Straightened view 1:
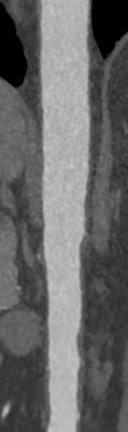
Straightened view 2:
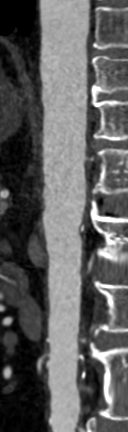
Straightened (curved planar) CT angiogram reformats of the aorta in two planes at right angles.
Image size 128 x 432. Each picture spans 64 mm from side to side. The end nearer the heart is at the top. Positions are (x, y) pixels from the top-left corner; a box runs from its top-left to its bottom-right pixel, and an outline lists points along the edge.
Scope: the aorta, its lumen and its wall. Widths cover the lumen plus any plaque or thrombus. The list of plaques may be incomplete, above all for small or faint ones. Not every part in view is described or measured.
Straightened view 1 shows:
Aorta from the descending thoracic part to the abdominal part outline (40, 0) (88, 0) (89, 167) (83, 205) (88, 229) (85, 249) (79, 255) (84, 271) (79, 278) (83, 308) (79, 330) (85, 392) (77, 431) (46, 431) (43, 384) (47, 359) (43, 348) (49, 335) (49, 303) (47, 267) (40, 251) (45, 226): not aneurysmal, dissected or narrowed, up to about 24 mm wide on this picture. Non-calcified plaque or thrombus: (45, 387); (81, 372); (82, 247).
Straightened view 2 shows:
Aorta from the descending thoracic part to the abdominal part outline (40, 0) (89, 2) (86, 240) (79, 298) (84, 331) (78, 333) (86, 372) (77, 431) (49, 431) (43, 402) (49, 262) (42, 259) (48, 253) (38, 224) (45, 206): single lumen, without aneurysm or stenosis, greatest width here about 24 mm. Non-calcified plaque or thrombus: (47, 394); (80, 384).
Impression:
No aneurysm, dissection or stenosis here. Atherosclerosis, with non-calcified plaque or thrombus.